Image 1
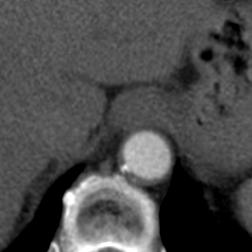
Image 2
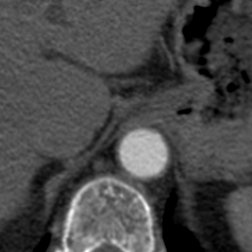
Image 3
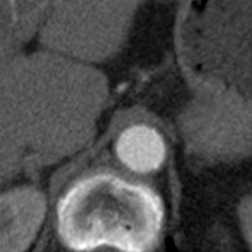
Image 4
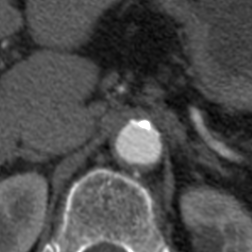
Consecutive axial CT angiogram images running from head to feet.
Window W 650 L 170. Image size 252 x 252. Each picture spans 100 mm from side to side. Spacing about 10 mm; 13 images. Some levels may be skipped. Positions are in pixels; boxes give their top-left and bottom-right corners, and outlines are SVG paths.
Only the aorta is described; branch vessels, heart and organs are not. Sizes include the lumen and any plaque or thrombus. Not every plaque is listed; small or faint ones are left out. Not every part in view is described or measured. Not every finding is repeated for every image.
Image 4. Abdominal aorta outline M132 119H146L159 133V157L145 171L123 169L116 162L112 151L114 138Z: single lumen, without aneurysm or stenosis, about 20 mm across. Contrast-filled lumen: (x=138, y=145). Non-calcified wall material: (x=130, y=166), on the right posterior side. Wall calcification: (x=144, y=124), on the anterior side.
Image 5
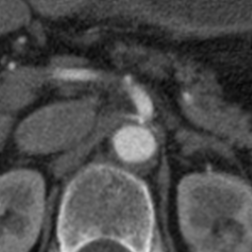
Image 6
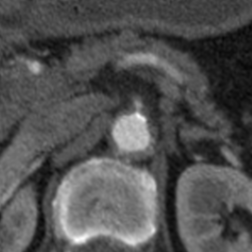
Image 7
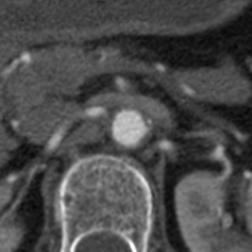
Image 6. Abdominal aorta outline M131 114H142L145 118L147 145L143 149H122L114 138L116 123L123 116Z: not aneurysmal, dissected or narrowed, diameter about 14 mm. Wall calcification: (x=138, y=116), along the left anterior wall.
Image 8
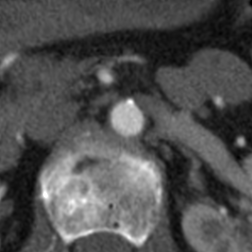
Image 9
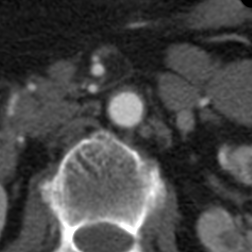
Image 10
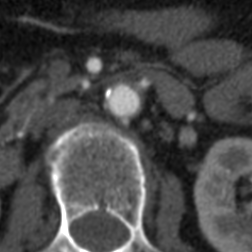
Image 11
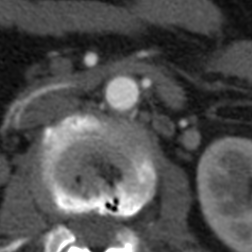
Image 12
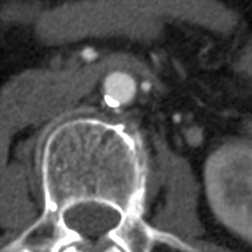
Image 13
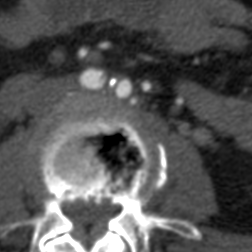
Image 13. Right iliac artery outline M88 70H94L100 76L96 86H86L82 82V76Z: single lumen, without aneurysm or stenosis, short axis about 7 mm (oblique cut). Left iliac artery outline M123 80L128 82L130 91L125 96H119L116 89Z: not aneurysmal, dissected or narrowed, about 5 mm wide, cut at a slant.
Summary:
No aneurysm, dissection or stenosis on these images. Atherosclerosis, with calcified and non-calcified wall material.